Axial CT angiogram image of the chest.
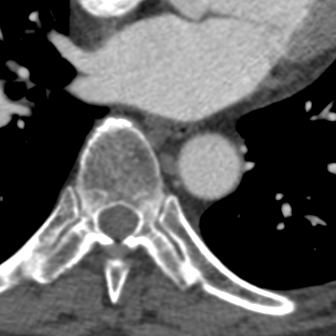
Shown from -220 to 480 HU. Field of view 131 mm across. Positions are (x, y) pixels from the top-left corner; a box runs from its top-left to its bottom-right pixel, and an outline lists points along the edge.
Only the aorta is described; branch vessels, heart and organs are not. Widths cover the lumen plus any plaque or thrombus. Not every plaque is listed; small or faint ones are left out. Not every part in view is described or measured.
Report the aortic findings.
Descending aorta (182, 138)-(237, 196): not aneurysmal, dissected or narrowed, about 22 mm across. Lumen: near 270 HU.